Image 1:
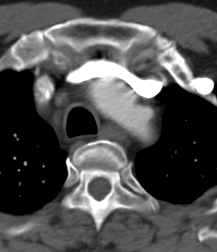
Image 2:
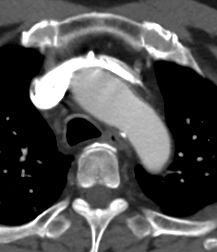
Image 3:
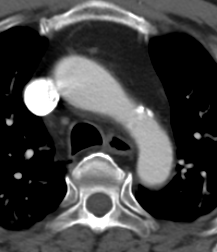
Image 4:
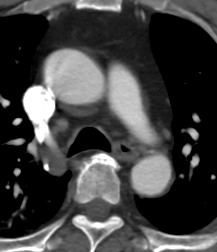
Consecutive axial CT angiogram images running from head to feet.
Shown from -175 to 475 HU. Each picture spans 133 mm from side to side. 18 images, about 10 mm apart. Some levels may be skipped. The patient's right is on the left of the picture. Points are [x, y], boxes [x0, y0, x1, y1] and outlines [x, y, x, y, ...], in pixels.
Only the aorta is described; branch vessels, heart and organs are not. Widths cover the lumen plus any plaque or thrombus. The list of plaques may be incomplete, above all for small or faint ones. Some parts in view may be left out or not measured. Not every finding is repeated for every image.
Image 4. Ascending aorta outline [60, 50, 75, 50, 80, 52, 94, 64, 103, 76, 103, 91, 97, 98, 89, 102, 70, 103, 49, 91, 45, 82, 46, 63, 52, 54]: no aneurysm, dissection or stenosis, about 31 mm wide, cut at a slant. Descending aorta outline [154, 156, 163, 156, 173, 164, 171, 188, 161, 196, 137, 196, 132, 191, 133, 169, 142, 160]: no aneurysm, dissection or stenosis, short axis about 25 mm (oblique cut). Lumen: [151, 175]. Non-calcified wall material: [136, 192], on the right posterior side; [166, 189], on the left posterior side.
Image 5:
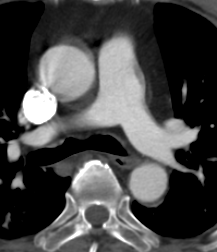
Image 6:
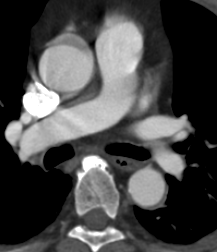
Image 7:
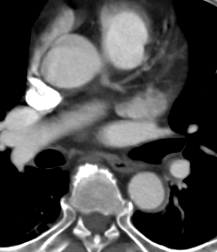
Image 7. Descending aorta outline [140, 173, 151, 173, 155, 176, 160, 176, 165, 183, 167, 203, 162, 209, 151, 211, 141, 207, 131, 199, 129, 191, 130, 183]: no aneurysm, dissection or stenosis, 26 x 22 mm. Non-calcified wall material: [163, 204], on the left posterior side.
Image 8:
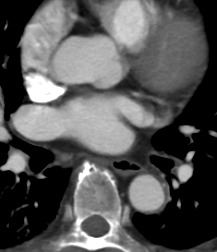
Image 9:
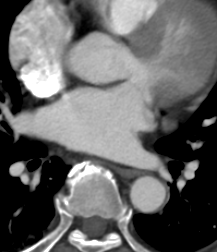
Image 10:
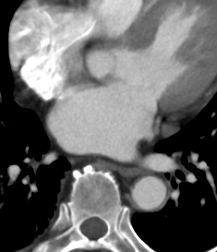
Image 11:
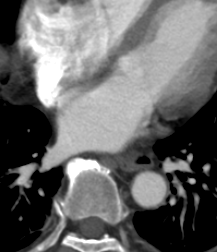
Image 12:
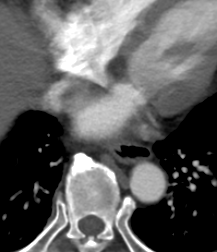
Image 12. Descending aorta outline [139, 165, 152, 165, 161, 173, 164, 186, 156, 199, 141, 200, 132, 191, 131, 180, 133, 172]: single lumen, without aneurysm or stenosis, diameter about 22 mm.
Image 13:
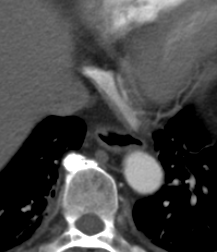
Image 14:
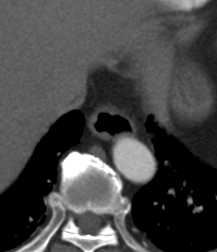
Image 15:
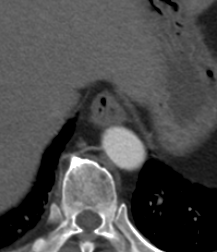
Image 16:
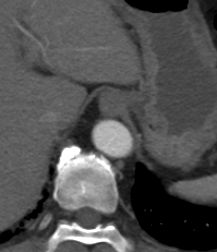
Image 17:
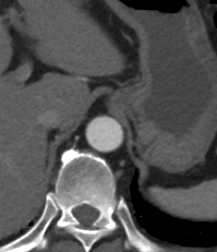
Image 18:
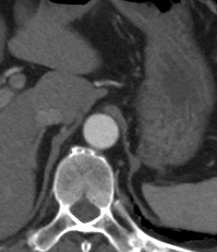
Image 14. Descending aorta outline [123, 139, 131, 139, 140, 143, 150, 153, 154, 169, 146, 179, 134, 180, 128, 178, 117, 167, 115, 162, 115, 148, 117, 143]: no aneurysm, dissection or stenosis, short axis about 21 mm (oblique cut).
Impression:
No aneurysm, dissection or stenosis on these images. Atherosclerosis, with calcified plaque and non-calcified plaque or thrombus.